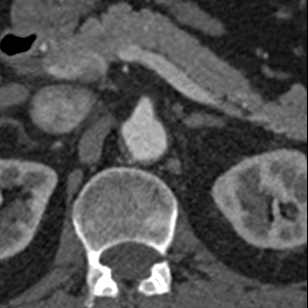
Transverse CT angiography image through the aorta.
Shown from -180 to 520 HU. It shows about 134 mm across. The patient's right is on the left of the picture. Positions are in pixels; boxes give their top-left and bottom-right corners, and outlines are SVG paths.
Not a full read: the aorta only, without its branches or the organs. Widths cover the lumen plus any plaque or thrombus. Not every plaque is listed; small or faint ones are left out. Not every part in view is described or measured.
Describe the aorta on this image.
Aorta outline M132 118L152 119L162 127L165 148L159 154L134 162L124 152L120 135L124 124Z: single lumen, without aneurysm or stenosis, about 20 mm across. Contrast-filled lumen: near 290 HU. Non-calcified wall material: outline M122 135L133 153L131 159L124 152L120 142Z, along the right posterior wall, near 60 HU.